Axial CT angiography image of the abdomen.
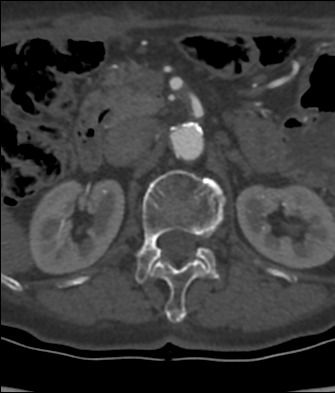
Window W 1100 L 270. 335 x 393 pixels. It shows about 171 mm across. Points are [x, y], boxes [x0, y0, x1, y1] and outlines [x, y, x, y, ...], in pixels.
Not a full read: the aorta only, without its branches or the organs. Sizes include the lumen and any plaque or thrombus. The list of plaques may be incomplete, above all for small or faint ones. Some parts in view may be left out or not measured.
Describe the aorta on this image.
Abdominal aorta: [169, 122, 202, 159]
- finding: single lumen, without aneurysm or stenosis
- size: measuring 21 by 17 mm
- lumen: outline [193, 126, 195, 131, 202, 136, 202, 150, 194, 159, 184, 159, 173, 147, 169, 136, 174, 130, 186, 130]
- calcified plaque: [173, 128], on the right anterior side; [199, 129], on the left anterior side